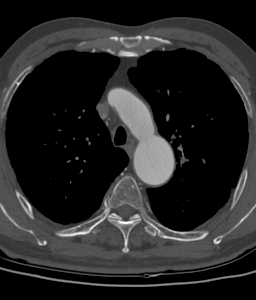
CT angiography of the upper chest, axial slice.
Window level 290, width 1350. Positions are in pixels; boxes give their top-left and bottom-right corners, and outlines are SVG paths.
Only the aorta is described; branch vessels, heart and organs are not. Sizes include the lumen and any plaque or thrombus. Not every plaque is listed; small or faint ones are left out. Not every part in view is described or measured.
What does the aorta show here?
Aortic arch: outline M116 89H121L130 93L144 105L150 117L152 134L165 139L173 149L174 164L172 172L170 176L160 184H146L142 182L134 172L133 153L139 142V138L121 117L117 108L109 101V93Z
- finding: partly aneurysmal
- contrast-filled lumen: near 490 HU